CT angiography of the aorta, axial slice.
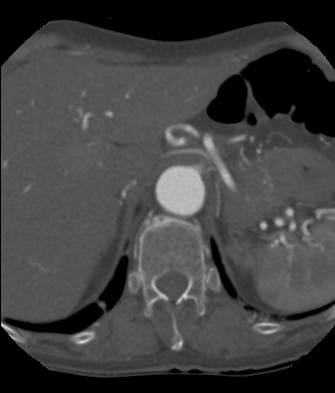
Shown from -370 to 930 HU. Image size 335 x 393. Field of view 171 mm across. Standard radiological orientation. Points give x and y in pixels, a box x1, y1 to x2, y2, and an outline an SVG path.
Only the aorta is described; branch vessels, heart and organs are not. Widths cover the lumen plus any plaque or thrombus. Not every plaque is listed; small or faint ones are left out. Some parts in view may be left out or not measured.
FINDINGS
Aorta x1=157 y1=166 x2=203 y2=214: single lumen, without aneurysm or stenosis, diameter about 25 mm.
Conclusion:
No aneurysm, dissection or stenosis here.